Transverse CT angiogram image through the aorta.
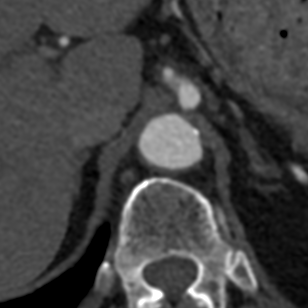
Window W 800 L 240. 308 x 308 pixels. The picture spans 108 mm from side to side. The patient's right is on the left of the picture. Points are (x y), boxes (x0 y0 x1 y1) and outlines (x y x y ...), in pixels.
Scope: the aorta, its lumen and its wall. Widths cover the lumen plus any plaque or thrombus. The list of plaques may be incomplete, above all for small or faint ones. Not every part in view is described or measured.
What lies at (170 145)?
Lumen of the aorta.
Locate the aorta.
Outline (161 115 178 115 198 129 202 155 189 166 163 168 152 164 141 153 140 136 145 125).
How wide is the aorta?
Measuring 22 by 19 mm.
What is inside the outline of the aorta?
Lumen: about 350 HU. Wall calcification: (195 132), along the left anterior wall.
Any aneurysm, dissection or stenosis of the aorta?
Not aneurysmal, dissected or narrowed.